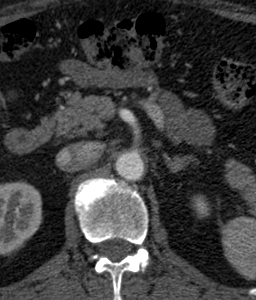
Axial CT angiography image of the abdomen.
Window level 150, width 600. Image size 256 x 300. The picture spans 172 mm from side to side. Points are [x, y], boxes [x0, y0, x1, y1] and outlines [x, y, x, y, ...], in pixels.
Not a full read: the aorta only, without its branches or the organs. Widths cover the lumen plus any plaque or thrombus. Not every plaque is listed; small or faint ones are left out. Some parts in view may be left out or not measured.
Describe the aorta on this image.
Abdominal aorta outline [125, 153, 134, 153, 140, 158, 142, 162, 142, 173, 138, 178, 126, 179, 116, 169, 118, 158]: no aneurysm, dissection or stenosis, measuring 19 by 18 mm.